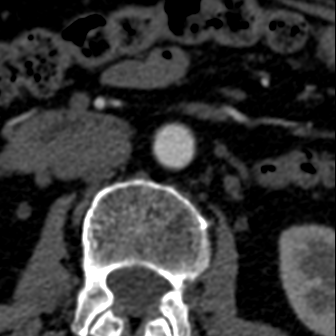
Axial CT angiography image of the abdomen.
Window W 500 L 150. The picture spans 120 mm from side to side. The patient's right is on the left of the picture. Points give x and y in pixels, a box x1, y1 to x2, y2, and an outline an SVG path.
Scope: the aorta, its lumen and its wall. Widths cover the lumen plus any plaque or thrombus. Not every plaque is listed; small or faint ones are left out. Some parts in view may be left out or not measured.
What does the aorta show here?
Abdominal aorta x1=157 y1=127 x2=191 y2=165: unremarkable, diameter about 13 mm.